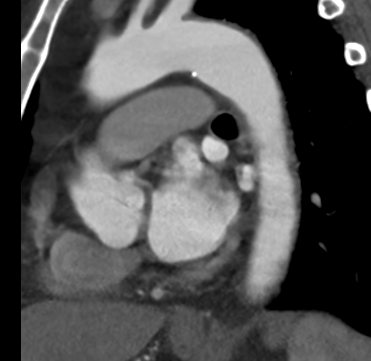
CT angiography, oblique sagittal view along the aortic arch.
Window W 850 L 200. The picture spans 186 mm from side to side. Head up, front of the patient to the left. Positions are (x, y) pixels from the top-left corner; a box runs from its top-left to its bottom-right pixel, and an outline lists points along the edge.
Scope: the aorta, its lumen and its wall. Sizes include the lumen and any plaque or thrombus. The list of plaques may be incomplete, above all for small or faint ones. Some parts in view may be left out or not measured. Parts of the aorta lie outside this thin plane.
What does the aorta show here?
Ascending aorta: outline (87, 154) (96, 156) (108, 173) (120, 180) (133, 182) (142, 193) (143, 198) (73, 198) (71, 185) (82, 177)
- finding: single lumen, without aneurysm or stenosis
- size: cut off-center by this plane
Aorta from the ascending part to the descending thoracic part: outline (176, 17) (215, 22) (247, 36) (268, 64) (278, 92) (295, 221) (276, 279) (254, 295) (249, 273) (262, 217) (257, 174) (260, 145) (242, 110) (186, 69) (172, 70) (102, 103) (86, 86) (87, 67) (102, 39) (119, 37) (129, 26) (149, 28) (156, 21)
- finding: not aneurysmal, dissected or narrowed
- size: greatest width here about 31 mm
- wall calcification: (194, 74)